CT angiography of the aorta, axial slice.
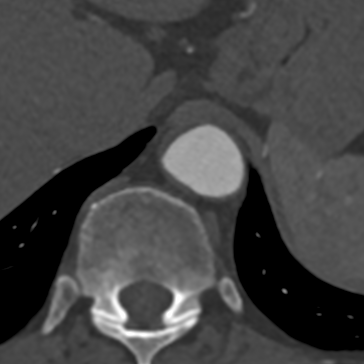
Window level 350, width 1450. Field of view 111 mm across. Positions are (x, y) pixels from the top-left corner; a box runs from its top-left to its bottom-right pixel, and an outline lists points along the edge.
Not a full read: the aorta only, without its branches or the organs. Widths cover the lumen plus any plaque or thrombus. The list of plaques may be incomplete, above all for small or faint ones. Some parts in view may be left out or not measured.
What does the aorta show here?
Aorta: (164, 125)-(242, 194)
- finding: single lumen, without aneurysm or stenosis
- size: short axis about 20 mm (oblique cut)
- non-calcified plaque or thrombus: (182, 131), on the right anterior side